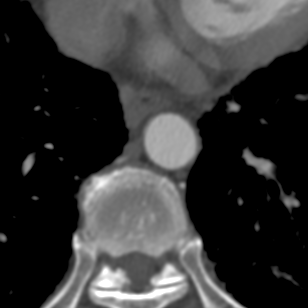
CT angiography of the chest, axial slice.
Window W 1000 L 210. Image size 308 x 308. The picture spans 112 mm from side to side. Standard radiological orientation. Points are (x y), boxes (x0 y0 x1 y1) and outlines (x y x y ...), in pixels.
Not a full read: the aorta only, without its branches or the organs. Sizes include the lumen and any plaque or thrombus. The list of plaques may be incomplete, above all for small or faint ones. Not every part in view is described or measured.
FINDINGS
Descending aorta outline (159 114 177 114 194 133 194 156 179 167 158 165 145 150 145 130): normal, 20 x 18 mm.
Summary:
Normal aorta here.